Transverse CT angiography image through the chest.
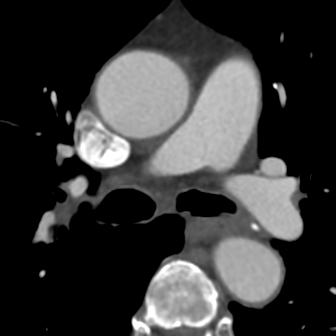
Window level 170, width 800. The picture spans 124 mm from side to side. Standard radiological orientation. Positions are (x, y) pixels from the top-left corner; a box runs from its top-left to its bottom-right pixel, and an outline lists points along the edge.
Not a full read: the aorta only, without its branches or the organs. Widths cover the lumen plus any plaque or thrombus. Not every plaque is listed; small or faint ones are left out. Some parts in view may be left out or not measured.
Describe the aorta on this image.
Ascending aorta: (97, 52)-(188, 137)
- finding: no aneurysm, dissection or stenosis
- size: 34 x 32 mm
Descending thoracic aorta: (217, 238)-(279, 301)
- finding: not aneurysmal, dissected or narrowed
- size: about 20 mm wide, cut at a slant